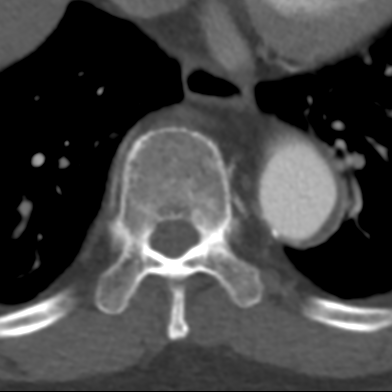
CT angiography of the chest, axial slice.
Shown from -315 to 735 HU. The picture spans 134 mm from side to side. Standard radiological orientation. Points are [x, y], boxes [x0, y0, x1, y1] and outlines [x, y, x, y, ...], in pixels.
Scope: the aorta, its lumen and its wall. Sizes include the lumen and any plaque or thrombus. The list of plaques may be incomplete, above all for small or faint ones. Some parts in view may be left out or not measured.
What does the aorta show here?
Descending thoracic aorta: [258, 141, 342, 244]
- finding: no aneurysm, dissection or stenosis
- size: short axis about 28 mm (oblique cut)
- non-calcified plaque or thrombus: outline [337, 197, 342, 198, 342, 208, 336, 224, 328, 234, 310, 242, 309, 237, 329, 216], on the left posterior side